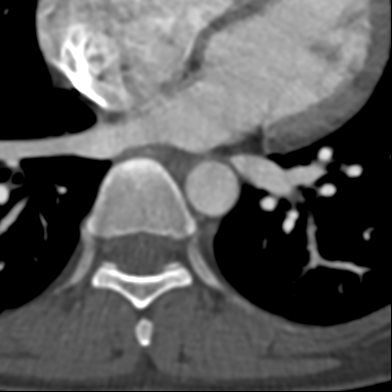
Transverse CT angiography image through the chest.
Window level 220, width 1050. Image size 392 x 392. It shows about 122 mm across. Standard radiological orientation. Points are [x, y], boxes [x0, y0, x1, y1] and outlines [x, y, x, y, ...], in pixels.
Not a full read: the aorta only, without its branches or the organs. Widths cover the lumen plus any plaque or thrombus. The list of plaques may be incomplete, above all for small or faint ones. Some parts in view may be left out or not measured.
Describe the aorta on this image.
[{"segment": "descending aorta", "location": "[188, 162, 236, 213]", "finding": "normal", "size": "about 16 mm across"}]